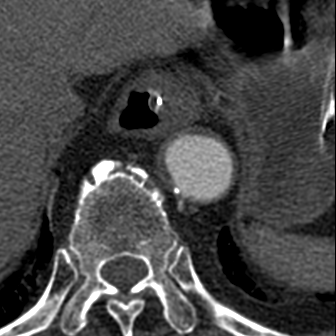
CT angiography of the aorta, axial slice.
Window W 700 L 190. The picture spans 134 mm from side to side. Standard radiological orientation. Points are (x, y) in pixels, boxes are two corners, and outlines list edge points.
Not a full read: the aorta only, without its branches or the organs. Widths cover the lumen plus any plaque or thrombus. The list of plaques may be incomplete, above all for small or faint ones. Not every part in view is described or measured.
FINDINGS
Aorta (156, 124)-(238, 205): mild dilatation, measuring 32 by 32 mm. Patent lumen: outline (185, 136) (210, 137) (229, 154) (231, 171) (228, 186) (210, 199) (183, 195) (168, 170) (166, 150) (177, 139). Non-calcified wall material: (165, 175), on the right side; outline (180, 194) (194, 196) (196, 200) (216, 200) (201, 205) (185, 204) (176, 199), on the posterior side. Calcified plaque: (176, 190), on the right posterior side.
IMPRESSION
Mild dilatation of the aorta. Atherosclerosis, with calcified and non-calcified wall material.